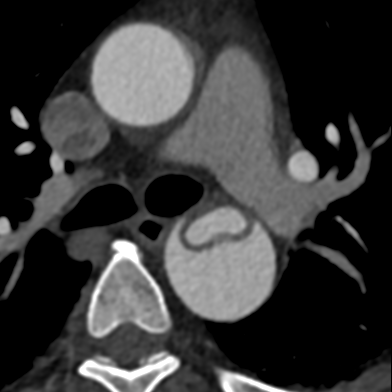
CT angiography of the chest, axial slice.
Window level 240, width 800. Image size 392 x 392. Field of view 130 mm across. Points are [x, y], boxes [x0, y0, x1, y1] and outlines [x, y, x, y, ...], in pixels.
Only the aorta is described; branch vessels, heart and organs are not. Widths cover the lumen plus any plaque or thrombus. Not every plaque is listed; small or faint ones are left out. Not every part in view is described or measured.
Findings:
Ascending aorta outline [132, 24, 151, 24, 168, 31, 183, 45, 193, 64, 191, 90, 183, 106, 163, 121, 149, 125, 132, 125, 112, 117, 93, 90, 93, 63, 103, 43, 120, 28]: single lumen, without aneurysm or stenosis, 34 x 33 mm.
Descending thoracic aorta outline [218, 209, 233, 209, 255, 223, 270, 240, 274, 252, 274, 274, 268, 294, 249, 313, 235, 319, 215, 319, 196, 313, 178, 295, 165, 267, 165, 248, 171, 232, 178, 225, 190, 225]: dissection, with two lumens, 37 x 35 mm. True lumen: outline [218, 209, 237, 211, 245, 226, 235, 234, 218, 232, 200, 244, 192, 244, 186, 238, 188, 229, 198, 219], on the anterior side, near 340 HU. False lumen: [227, 281], about 340 HU.
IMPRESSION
Dissection of the descending thoracic aorta. The ascending aorta is spared here and on the rest of the scan: Stanford type B.